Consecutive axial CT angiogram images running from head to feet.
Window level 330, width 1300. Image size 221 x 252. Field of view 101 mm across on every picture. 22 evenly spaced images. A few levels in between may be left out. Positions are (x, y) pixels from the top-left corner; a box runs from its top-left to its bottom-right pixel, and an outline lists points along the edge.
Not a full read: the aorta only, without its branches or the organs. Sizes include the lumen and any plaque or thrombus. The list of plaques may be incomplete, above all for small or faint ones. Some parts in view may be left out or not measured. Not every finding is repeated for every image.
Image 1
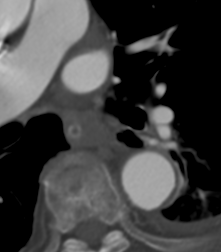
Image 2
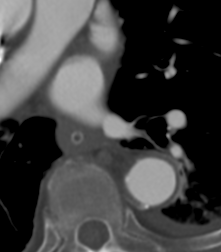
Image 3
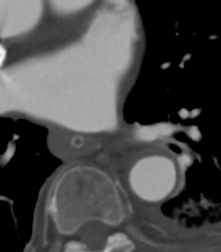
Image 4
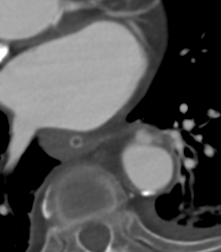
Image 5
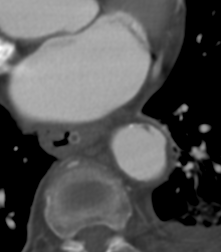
Image 1. Descending thoracic aorta (122, 152)-(174, 210): not aneurysmal, dissected or narrowed, 26 x 24 mm.
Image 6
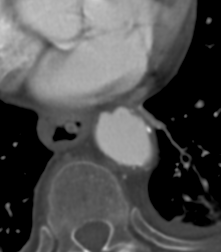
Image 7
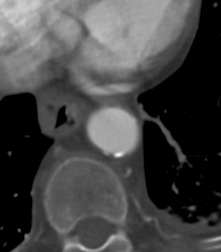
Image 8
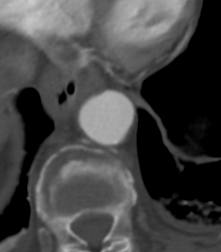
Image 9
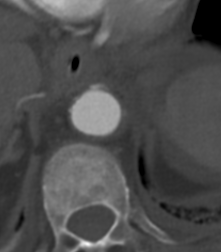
Image 7. Aorta (87, 108)-(137, 156): single lumen, without aneurysm or stenosis, measuring 24 by 21 mm. Wall calcification: (118, 154), on the posterior side.
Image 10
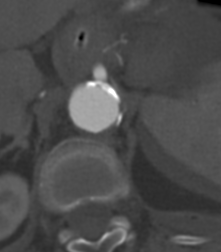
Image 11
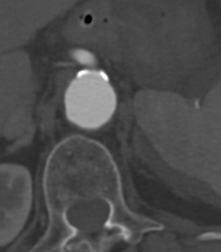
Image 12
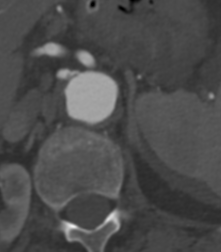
Image 10. Aorta (68, 77)-(124, 133): mild dilatation, diameter about 26 mm. Contrast-filled lumen: (92, 109). Non-calcified wall material: (114, 126), on the left posterior side; (121, 105), on the left side. Wall calcification: (92, 84), along the anterior wall; (112, 91), on the left anterior side.
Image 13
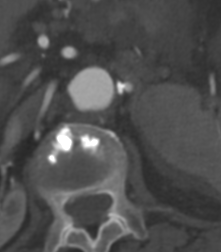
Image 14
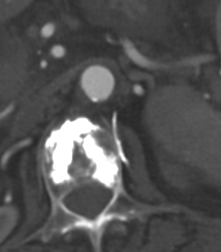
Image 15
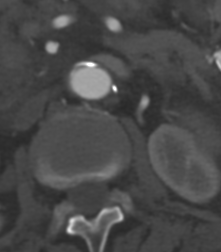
Image 14. Abdominal aorta (79, 65)-(113, 102): no aneurysm, dissection or stenosis, diameter about 17 mm. Non-calcified wall material: (82, 93), on the right posterior side. Wall calcification: (94, 99), on the posterior side.
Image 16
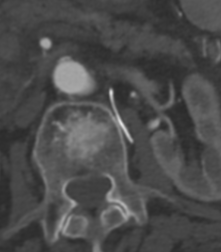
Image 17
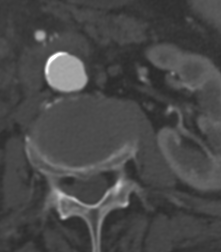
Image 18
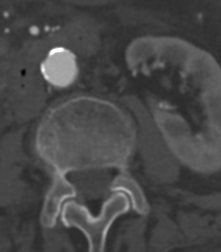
Image 18. Abdominal aorta (41, 46)-(78, 86): single lumen, without aneurysm or stenosis, measuring 18 by 17 mm. Contrast-filled lumen: (62, 69). Wall calcification: (53, 51), on the anterior side.
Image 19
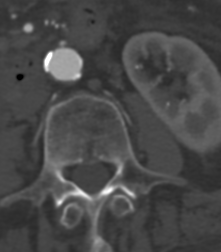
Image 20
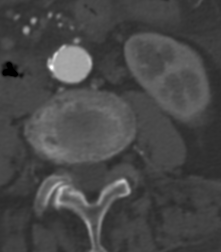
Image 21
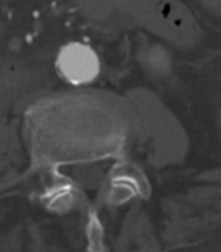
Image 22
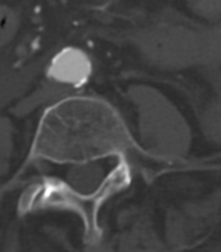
Image 19. Abdominal aorta (44, 48)-(83, 79): single lumen, without aneurysm or stenosis, about 15 mm wide, cut at a slant. Contrast-filled lumen: (65, 64). Wall calcification: (49, 56), along the right wall; (77, 75), on the left side.
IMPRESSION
Mild dilatation of the aorta, seen from images 10 to 12. No dissection or stenosis on these images. Atherosclerosis, with calcified plaque and non-calcified plaque or thrombus.